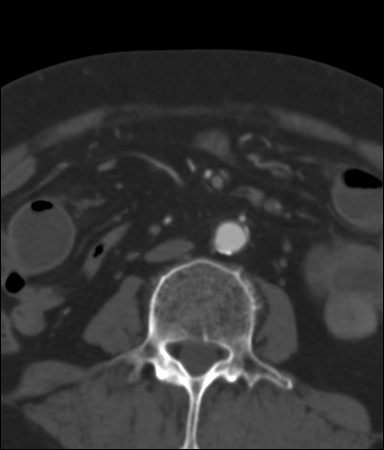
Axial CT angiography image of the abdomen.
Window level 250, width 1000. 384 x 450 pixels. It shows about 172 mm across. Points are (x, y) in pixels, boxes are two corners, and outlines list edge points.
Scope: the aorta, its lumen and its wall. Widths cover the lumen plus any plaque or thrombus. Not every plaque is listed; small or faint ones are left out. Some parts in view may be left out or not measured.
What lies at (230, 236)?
Contrast-filled lumen of the abdominal aorta.
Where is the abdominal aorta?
(215, 224)-(246, 252).
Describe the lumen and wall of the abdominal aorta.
Contrast-filled lumen: about 390 HU.
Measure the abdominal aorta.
Measuring 15 by 13 mm.
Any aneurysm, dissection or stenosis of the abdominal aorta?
Not aneurysmal, dissected or narrowed.